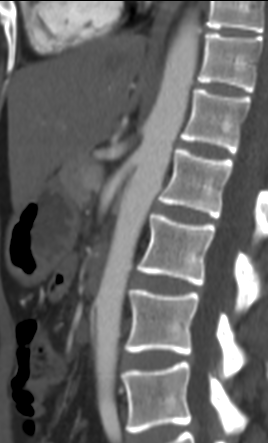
Sagittal CT angiogram reformat of the abdominal aorta.
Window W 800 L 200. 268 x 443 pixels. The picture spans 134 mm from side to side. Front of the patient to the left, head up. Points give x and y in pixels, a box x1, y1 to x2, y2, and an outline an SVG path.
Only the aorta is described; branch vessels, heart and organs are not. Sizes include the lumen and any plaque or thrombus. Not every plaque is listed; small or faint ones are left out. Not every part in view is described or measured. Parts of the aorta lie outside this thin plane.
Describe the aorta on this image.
Aorta from the diaphragm to the abdominal part: outline M186 25H196L199 31L196 33L191 83L160 189L151 200L132 248L131 268L127 272L120 303L113 363L111 397L114 409H101L97 297L113 246L122 198L137 169L133 155L142 144L144 125L157 104L175 40Z
- finding: unremarkable
- size: greatest width here about 16 mm